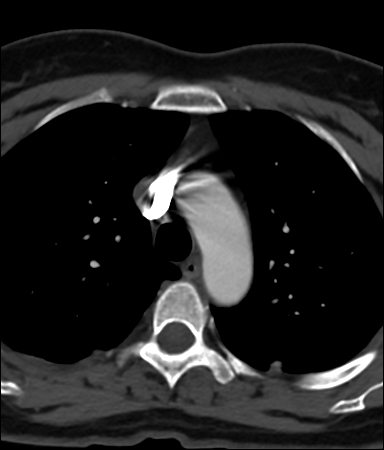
CT angiography of the upper chest, axial slice.
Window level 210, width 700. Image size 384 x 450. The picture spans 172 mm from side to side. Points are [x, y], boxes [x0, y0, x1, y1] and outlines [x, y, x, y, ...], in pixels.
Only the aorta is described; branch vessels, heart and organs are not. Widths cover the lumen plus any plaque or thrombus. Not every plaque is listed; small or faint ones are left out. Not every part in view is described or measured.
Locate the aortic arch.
[177, 173, 251, 303].
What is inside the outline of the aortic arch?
Lumen: about 310 HU.
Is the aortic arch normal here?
Not aneurysmal, dissected or narrowed.
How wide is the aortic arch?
Cut lengthwise, about 23 mm wide.